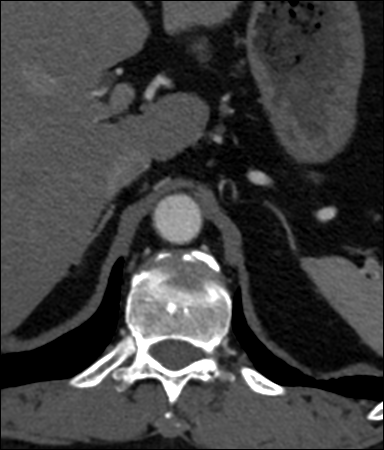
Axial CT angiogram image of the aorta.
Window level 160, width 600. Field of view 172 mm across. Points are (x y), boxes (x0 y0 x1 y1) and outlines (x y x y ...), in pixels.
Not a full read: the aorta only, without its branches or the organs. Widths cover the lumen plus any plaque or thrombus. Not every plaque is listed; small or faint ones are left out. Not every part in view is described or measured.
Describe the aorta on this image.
Aorta: (155 195 200 242)
- finding: not aneurysmal, dissected or narrowed
- size: 22 x 20 mm